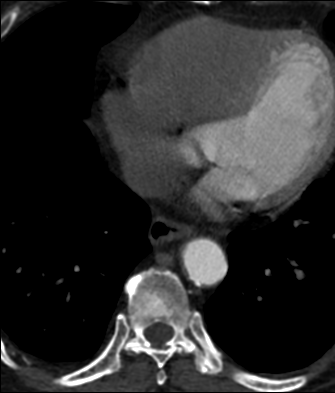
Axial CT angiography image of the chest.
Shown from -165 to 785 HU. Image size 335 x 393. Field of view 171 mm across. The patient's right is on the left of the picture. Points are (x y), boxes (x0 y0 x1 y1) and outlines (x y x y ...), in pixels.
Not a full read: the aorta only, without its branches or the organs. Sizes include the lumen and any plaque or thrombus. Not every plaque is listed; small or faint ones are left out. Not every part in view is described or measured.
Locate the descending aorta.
Outline (197 238 208 238 214 241 227 258 227 269 224 276 211 285 197 286 187 278 182 252 190 241).
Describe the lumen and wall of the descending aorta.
Patent lumen: about 520 HU.
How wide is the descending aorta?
About 24 mm across.
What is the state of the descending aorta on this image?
Not aneurysmal, dissected or narrowed.